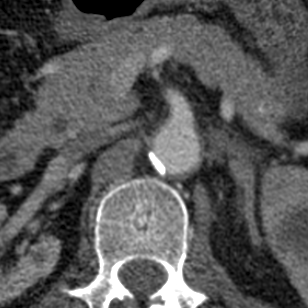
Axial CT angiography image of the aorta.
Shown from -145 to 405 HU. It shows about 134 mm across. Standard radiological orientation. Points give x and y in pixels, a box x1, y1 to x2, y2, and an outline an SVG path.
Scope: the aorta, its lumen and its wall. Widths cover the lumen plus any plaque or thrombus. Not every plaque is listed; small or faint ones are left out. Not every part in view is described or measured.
FINDINGS
Aorta outline M167 125H188L197 138V161L184 171L159 172L151 164L150 152L154 148V140Z: no aneurysm, dissection or stenosis, 23 x 20 mm. Calcified plaque: (x=160, y=167), on the right posterior side.
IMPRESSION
No aneurysm, dissection or stenosis here. Atherosclerosis, with calcified plaque.